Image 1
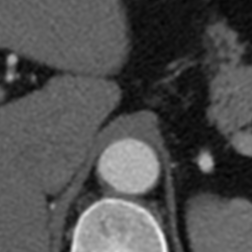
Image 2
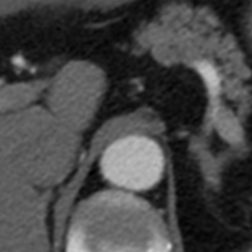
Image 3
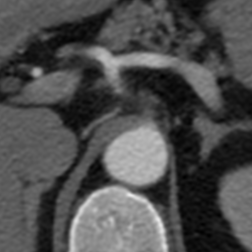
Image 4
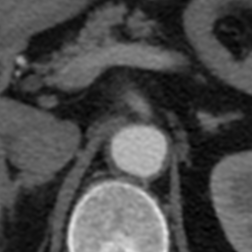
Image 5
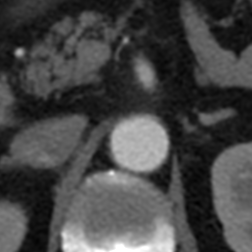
Consecutive axial CT angiography images running from head to feet.
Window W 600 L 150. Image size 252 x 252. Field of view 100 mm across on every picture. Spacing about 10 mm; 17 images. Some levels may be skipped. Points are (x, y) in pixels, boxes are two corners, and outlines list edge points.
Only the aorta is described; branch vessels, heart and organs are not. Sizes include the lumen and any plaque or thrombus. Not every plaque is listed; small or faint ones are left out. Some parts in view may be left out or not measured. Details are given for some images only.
Image 5. Aorta (111, 117)-(167, 170): no aneurysm, dissection or stenosis, about 22 mm across.
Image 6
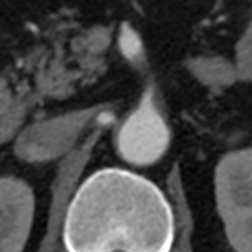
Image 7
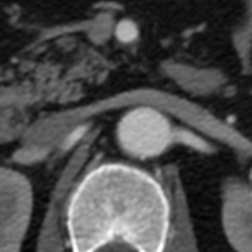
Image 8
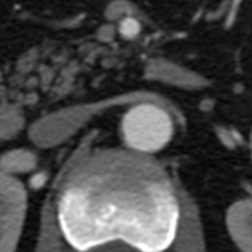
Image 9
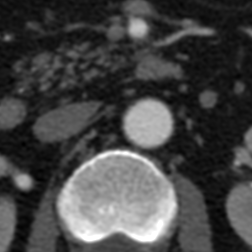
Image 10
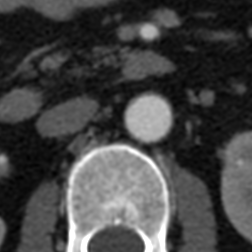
Image 8. Abdominal aorta (123, 105)-(171, 149): single lumen, without aneurysm or stenosis, measuring 20 by 18 mm.
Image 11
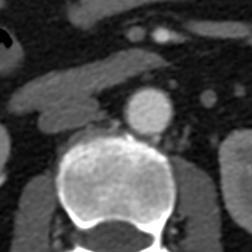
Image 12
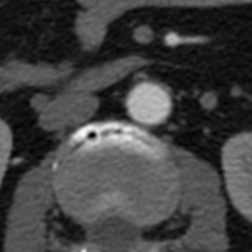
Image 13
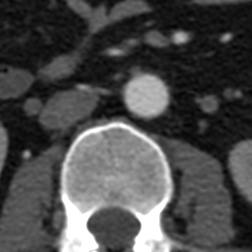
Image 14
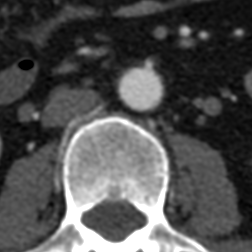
Image 13. Abdominal aorta (126, 76)-(167, 116): single lumen, without aneurysm or stenosis, 17 x 16 mm.
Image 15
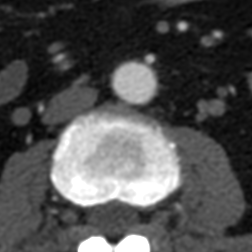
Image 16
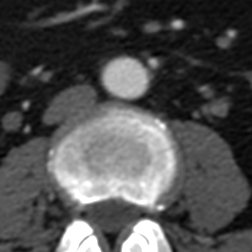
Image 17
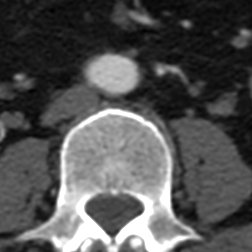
Image 17. Abdominal aorta (87, 54)-(137, 92): no aneurysm, dissection or stenosis, about 15 mm wide, cut at a slant.
Summary:
No aneurysm, dissection or stenosis on these images.